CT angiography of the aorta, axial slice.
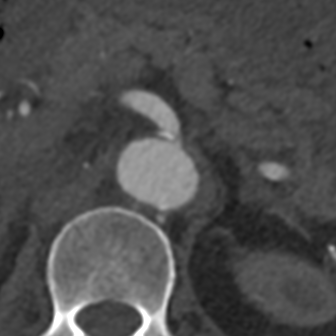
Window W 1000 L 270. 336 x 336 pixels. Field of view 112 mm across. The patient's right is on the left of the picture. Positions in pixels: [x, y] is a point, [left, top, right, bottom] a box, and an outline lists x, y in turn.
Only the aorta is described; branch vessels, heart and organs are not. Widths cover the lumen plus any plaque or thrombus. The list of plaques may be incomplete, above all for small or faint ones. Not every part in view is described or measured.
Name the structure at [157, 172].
Lumen of the aorta.
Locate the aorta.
Outline [159, 132, 168, 132, 180, 140, 180, 147, 194, 162, 196, 170, 194, 195, 177, 207, 157, 207, 139, 201, 118, 180, 120, 154, 132, 142, 151, 140].
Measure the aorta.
Diameter about 26 mm.
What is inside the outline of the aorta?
Lumen: near 370 HU.
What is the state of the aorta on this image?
No aneurysm, dissection or stenosis.